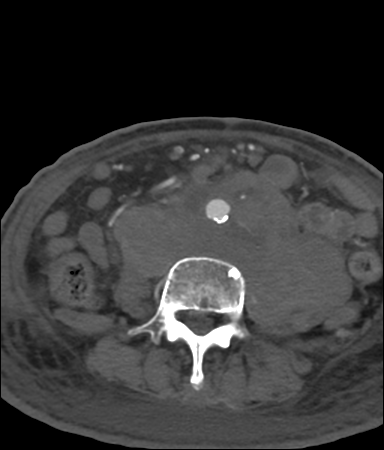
Axial CT angiogram image of the abdomen.
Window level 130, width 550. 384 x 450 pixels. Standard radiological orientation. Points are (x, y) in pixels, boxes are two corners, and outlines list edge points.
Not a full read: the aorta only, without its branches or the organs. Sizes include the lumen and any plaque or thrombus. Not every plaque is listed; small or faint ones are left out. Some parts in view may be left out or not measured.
FINDINGS
Abdominal aorta (207, 200)-(228, 224): single lumen, without aneurysm or stenosis. Lumen: outline (213, 200) (221, 200) (228, 211) (221, 216) (210, 216) (207, 213) (207, 206), near 230 HU. Wall calcification: (225, 218), along the left posterior wall.
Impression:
No aneurysm, dissection or stenosis here. Atherosclerosis, with aortic wall calcification.